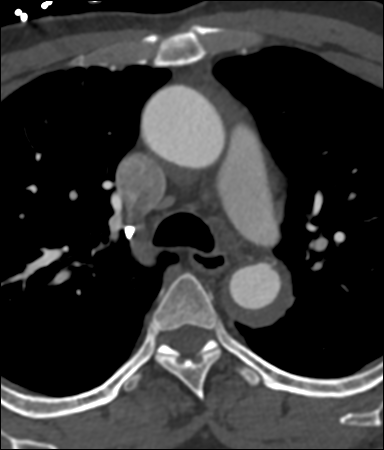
CT angiography of the chest, axial slice.
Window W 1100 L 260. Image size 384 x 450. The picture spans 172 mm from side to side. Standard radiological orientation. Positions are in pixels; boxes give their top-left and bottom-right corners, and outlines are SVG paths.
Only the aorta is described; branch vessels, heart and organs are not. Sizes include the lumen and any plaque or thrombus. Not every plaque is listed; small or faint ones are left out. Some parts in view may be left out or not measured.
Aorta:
Ascending aorta x1=143 y1=86 x2=224 y2=167: no aneurysm, dissection or stenosis, about 33 mm wide, cut at a slant. Lumen: near 440 HU.
Descending aorta x1=222 y1=257 x2=291 y2=324: non-enhancing wall thickening beside the lumen, diameter about 31 mm. Lumen: outline M258 263L270 264L276 271L279 277L278 293L272 302L260 308H245L231 296L230 280L237 270Z, 50% of the cross-section, near 420 HU. Wall thickening: (x=265, y=314), around most of the circumference.
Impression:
Non-enhancing wall thickening of the descending aorta.